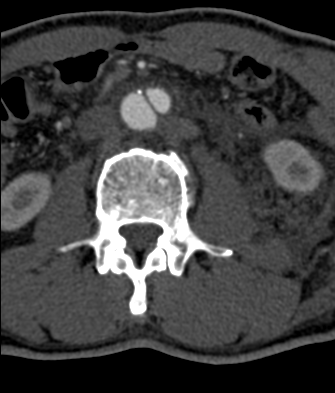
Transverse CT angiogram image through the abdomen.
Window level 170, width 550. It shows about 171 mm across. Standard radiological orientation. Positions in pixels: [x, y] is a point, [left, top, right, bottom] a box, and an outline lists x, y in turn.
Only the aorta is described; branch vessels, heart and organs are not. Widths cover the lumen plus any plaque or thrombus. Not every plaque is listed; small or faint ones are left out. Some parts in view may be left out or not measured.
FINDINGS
Abdominal aorta [122, 86, 169, 131]: dissection, diameter about 24 mm. True lumen: outline [157, 88, 169, 98, 168, 109, 165, 112, 159, 112, 147, 95, 148, 89], on the left anterior side. False lumen: outline [131, 93, 140, 93, 146, 101, 155, 114, 154, 126, 139, 129, 131, 127, 124, 120, 122, 103], along the right posterior wall, about 250 HU. Non-calcified plaque or thrombus: [144, 91], on the anterior side; [160, 118], on the left posterior side.
Conclusion:
Dissection of the abdominal aorta.